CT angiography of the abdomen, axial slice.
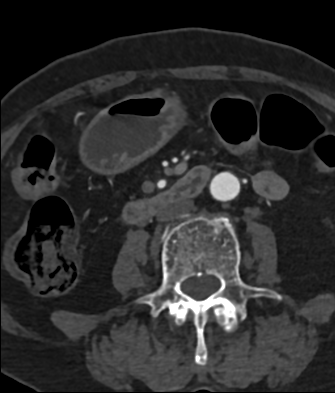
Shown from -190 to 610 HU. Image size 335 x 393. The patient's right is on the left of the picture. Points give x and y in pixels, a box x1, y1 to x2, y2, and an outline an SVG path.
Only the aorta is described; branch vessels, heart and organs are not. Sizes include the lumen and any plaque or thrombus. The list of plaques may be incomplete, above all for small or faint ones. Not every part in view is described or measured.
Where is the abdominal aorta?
Outline M226 170L239 182V190L232 198L219 199L211 193V182L218 174Z.
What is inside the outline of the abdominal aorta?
Patent lumen: near 410 HU.
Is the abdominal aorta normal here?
Single lumen, without aneurysm or stenosis.